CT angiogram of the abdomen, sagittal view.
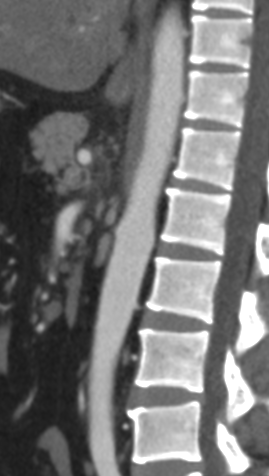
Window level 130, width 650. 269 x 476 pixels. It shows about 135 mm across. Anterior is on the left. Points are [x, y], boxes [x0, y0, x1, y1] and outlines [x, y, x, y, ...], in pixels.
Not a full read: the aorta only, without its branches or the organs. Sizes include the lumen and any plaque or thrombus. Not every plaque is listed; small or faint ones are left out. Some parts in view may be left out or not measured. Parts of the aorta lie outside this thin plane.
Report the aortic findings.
Aorta from the diaphragm to the abdominal part outline [165, 24, 175, 24, 179, 30, 182, 95, 176, 109, 167, 163, 154, 197, 151, 248, 137, 286, 135, 303, 110, 366, 107, 413, 112, 447, 93, 447, 91, 387, 97, 326, 117, 230, 132, 202, 132, 191, 146, 150, 156, 75, 156, 48]: normal, only partly in this plane.